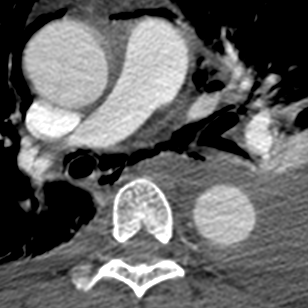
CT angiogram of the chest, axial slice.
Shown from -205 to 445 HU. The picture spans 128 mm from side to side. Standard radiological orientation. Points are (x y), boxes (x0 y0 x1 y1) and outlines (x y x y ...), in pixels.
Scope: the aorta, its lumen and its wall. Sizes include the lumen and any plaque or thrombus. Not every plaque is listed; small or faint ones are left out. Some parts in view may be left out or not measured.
Aorta:
Ascending aorta (25 20 106 108): borderline calibre; not dissected or narrowed, about 35 mm across. Contrast-filled lumen: about 280 HU.
Descending aorta (194 188 255 245): not aneurysmal, dissected or narrowed, 26 x 24 mm. Contrast-filled lumen: near 270 HU.
Impression:
Borderline calibre of the ascending aorta.